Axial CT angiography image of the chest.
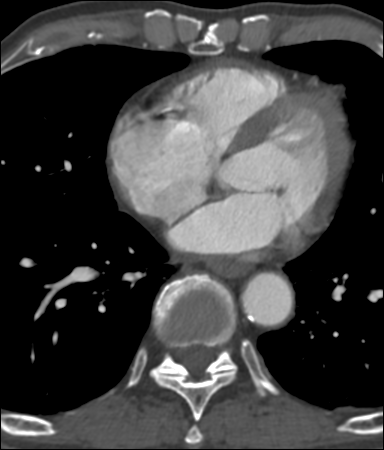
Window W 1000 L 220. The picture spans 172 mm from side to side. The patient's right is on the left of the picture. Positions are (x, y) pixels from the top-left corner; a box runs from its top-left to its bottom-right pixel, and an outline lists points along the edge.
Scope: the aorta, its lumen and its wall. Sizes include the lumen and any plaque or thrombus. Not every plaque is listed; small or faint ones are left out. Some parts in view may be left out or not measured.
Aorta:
Descending aorta outline (260, 273) (280, 275) (293, 288) (293, 312) (279, 326) (255, 326) (243, 315) (240, 308) (243, 285) (252, 276): not aneurysmal, dissected or narrowed, measuring 25 by 25 mm. Contrast-filled lumen: outline (259, 275) (278, 276) (290, 293) (287, 314) (275, 323) (257, 322) (251, 314) (247, 314) (246, 290), about 410 HU. Wall calcification: (251, 318), along the right posterior wall.
Impression:
No aneurysm, dissection or stenosis here. Atherosclerosis, with aortic wall calcification.